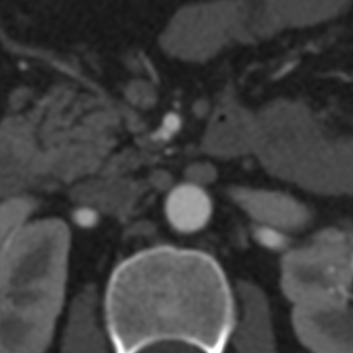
CT angiogram of the abdomen, axial slice.
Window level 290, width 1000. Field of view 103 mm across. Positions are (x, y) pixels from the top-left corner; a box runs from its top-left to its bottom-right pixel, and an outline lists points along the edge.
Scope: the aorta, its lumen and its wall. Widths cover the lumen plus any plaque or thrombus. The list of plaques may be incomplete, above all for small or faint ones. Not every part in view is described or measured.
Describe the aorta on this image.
Abdominal aorta (166, 184)-(211, 231): normal, about 14 mm across.